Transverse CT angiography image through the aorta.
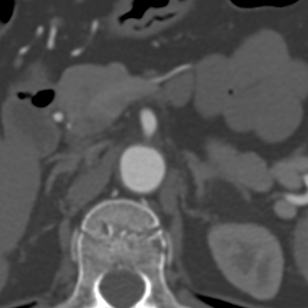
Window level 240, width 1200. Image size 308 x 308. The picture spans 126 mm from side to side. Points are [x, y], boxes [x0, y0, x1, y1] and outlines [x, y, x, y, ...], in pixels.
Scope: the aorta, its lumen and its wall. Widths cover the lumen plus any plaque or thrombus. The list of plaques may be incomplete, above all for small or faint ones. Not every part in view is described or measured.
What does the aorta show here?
[{"segment": "aorta", "location": "outline [130, 147, 152, 148, 163, 160, 160, 182, 148, 192, 126, 188, 115, 177, 115, 163]", "finding": "single lumen, without aneurysm or stenosis", "size": "20 x 19 mm", "non-calcified wall material": "[118, 174], on the right side"}]